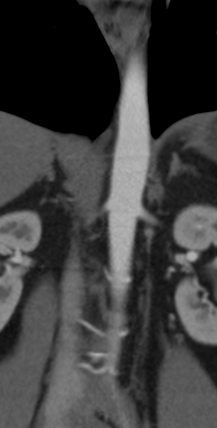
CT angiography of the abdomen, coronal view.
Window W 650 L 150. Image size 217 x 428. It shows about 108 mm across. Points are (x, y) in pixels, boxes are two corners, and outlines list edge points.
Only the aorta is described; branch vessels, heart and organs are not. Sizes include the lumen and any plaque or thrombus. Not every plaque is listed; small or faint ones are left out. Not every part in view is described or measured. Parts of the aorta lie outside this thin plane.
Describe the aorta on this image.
Aorta from the diaphragm to the abdominal part: outline (131, 64) (137, 64) (143, 72) (148, 156) (139, 196) (142, 214) (135, 218) (127, 258) (127, 281) (123, 289) (117, 289) (113, 278) (113, 248) (109, 224) (111, 212) (106, 208) (106, 204) (111, 198) (115, 154) (119, 140) (120, 106)
- finding: normal
- size: up to about 16 mm wide on this picture